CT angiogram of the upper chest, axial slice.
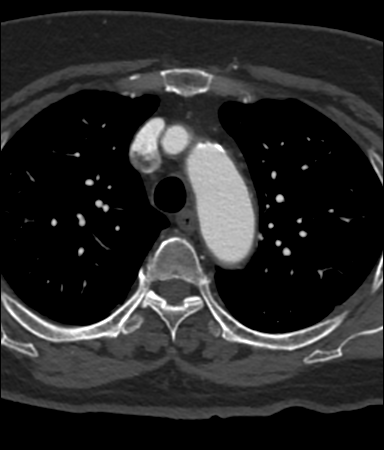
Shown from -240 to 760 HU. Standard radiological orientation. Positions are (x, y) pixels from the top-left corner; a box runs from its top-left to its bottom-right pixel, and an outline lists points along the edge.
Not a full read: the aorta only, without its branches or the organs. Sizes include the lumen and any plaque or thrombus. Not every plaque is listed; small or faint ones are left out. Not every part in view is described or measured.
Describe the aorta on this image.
Aortic arch (188, 140)-(252, 260): not aneurysmal, dissected or narrowed. Patent lumen: about 490 HU. Calcified plaque: (219, 147).